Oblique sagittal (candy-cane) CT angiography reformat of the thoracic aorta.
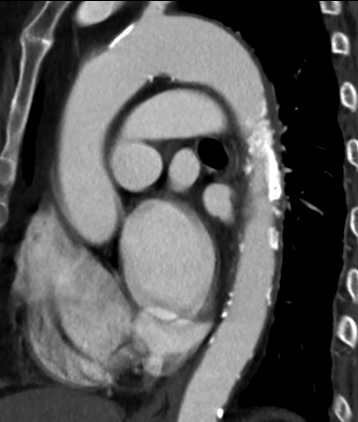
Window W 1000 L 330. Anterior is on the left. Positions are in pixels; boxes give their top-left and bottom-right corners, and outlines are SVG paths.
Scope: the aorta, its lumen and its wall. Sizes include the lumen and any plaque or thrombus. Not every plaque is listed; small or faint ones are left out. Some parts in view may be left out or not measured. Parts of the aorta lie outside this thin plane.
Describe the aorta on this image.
Aorta from the ascending part to the diaphragm: x1=60 y1=15 x2=285 y2=421
- finding: single lumen, without aneurysm or stenosis
- non-calcified wall material: outline M236 128L242 131L248 146L243 159L239 158Z; outline M267 85L274 91L272 99L278 103L277 116L283 124V131L280 135V142L283 145L280 157L277 155V147L274 143L276 125L272 114L268 111L269 98L265 92Z; (x=279, y=219)
- wall calcification: (x=127, y=30); (x=224, y=314); (x=249, y=168); (x=267, y=295); (x=275, y=245); (x=276, y=194)